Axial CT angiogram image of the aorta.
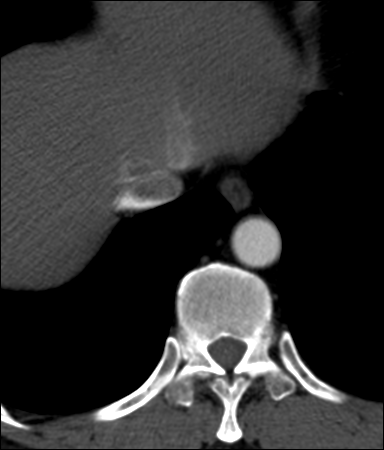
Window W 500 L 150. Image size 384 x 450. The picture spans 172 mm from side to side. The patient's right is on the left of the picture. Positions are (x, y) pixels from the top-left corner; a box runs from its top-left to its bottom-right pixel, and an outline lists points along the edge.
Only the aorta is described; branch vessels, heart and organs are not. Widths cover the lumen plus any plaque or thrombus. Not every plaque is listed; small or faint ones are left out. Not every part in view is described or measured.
Aorta:
Aorta (234, 219)-(278, 264): normal, about 20 mm across. Patent lumen: about 240 HU.
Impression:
Normal aorta here.